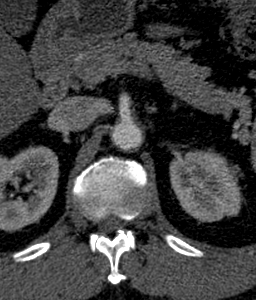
CT angiography of the abdomen, axial slice.
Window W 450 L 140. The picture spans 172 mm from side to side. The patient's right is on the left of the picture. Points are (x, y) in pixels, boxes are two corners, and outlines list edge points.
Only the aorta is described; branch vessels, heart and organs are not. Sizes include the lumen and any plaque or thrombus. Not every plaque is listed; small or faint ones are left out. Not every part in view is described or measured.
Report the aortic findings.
Abdominal aorta (112, 119)-(144, 151): no aneurysm, dissection or stenosis, measuring 23 by 21 mm. Lumen: outline (122, 119) (130, 119) (133, 122) (132, 124) (140, 131) (140, 142) (134, 147) (130, 146) (124, 149) (114, 141) (112, 136) (115, 130) (114, 128) (121, 123), near 190 HU.